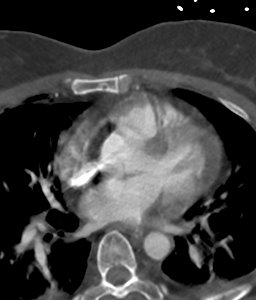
Axial CT angiogram image of the chest.
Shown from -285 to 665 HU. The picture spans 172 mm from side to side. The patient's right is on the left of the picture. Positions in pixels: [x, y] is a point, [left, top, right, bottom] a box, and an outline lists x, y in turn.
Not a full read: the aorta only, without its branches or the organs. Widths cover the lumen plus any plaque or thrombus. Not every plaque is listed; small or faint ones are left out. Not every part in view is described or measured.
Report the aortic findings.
Descending aorta: outline [151, 233, 162, 234, 168, 240, 169, 247, 160, 258, 151, 256, 145, 248, 145, 239]
- finding: unremarkable
- size: diameter about 17 mm
- contrast-filled lumen: about 350 HU